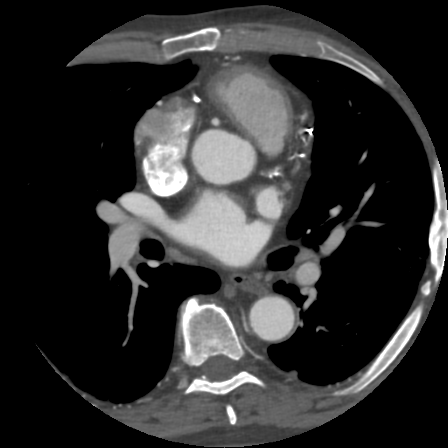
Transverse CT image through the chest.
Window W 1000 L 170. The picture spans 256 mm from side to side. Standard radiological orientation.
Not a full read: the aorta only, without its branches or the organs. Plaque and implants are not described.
Aortic parts shown: proximal ascending aorta and descending thoracic aorta.
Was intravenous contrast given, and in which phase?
This is an arterial-phase CT angiogram. The aortic blood measures about 410 HU.